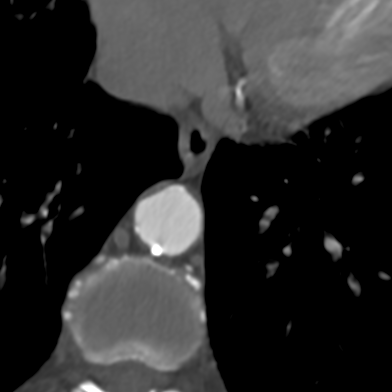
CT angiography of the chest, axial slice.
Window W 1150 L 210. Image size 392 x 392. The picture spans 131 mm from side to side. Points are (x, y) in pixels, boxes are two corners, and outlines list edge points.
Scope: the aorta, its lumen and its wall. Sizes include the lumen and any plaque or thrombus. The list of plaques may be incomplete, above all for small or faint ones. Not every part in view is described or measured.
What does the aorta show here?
Descending thoracic aorta (135, 183)-(202, 255): no aneurysm, dissection or stenosis, diameter about 24 mm. Contrast-filled lumen: near 480 HU. Wall calcification: (156, 251), on the right posterior side.